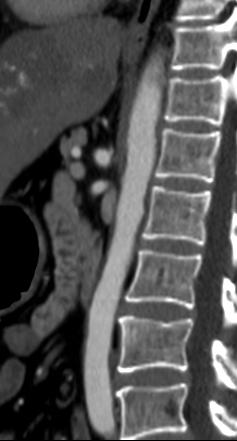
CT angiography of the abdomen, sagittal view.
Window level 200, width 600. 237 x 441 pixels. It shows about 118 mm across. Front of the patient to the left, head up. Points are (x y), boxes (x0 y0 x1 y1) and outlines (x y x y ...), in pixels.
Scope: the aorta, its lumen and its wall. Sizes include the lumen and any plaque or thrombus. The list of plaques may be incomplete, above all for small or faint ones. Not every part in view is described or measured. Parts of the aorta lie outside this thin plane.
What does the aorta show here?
[{"segment": "abdominal aorta", "location": "outline (154 59 160 59 160 73 156 79 160 98 154 126 155 157 144 192 143 213 133 237 112 319 107 354 114 425 112 430 97 430 90 419 85 388 89 314 115 234 116 212 127 167 131 114 140 82)", "finding": "normal", "size": "cut off-center by this plane"}]